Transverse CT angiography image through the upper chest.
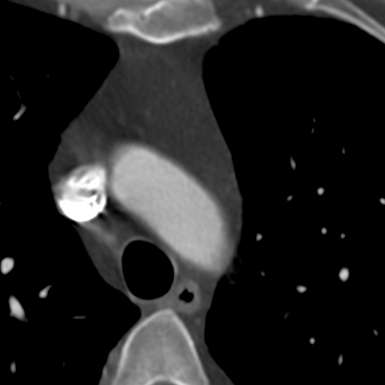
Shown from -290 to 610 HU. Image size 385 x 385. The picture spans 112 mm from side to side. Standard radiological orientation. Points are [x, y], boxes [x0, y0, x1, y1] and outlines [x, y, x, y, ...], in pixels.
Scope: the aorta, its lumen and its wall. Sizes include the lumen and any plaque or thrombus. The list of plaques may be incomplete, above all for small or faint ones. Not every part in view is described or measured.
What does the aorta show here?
[{"segment": "aortic arch", "location": "outline [121, 146, 146, 146, 156, 151, 192, 176, 216, 202, 225, 232, 225, 258, 217, 270, 204, 270, 180, 258, 123, 205, 111, 182, 111, 161]", "finding": "single lumen, without aneurysm or stenosis", "size": "seen along its length, about 19 mm in width"}]